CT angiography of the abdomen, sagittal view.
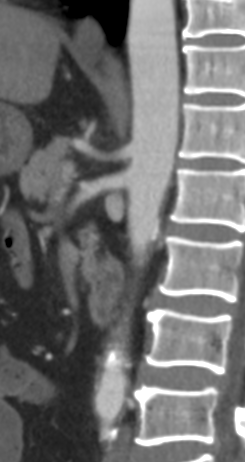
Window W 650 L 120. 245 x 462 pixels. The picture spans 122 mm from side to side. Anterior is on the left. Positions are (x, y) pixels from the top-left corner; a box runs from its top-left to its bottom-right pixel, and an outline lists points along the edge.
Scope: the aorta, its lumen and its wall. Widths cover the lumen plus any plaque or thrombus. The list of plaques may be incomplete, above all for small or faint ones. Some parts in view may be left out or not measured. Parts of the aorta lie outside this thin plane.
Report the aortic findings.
[{"segment": "aorta from the descending thoracic part to the abdominal part", "location": "(123, 0)-(179, 263)", "finding": "not aneurysmal, dissected or narrowed", "size": "up to about 24 mm wide on this picture", "non-calcified plaque or thrombus": "(137, 257); (147, 254)"},
{"segment": "abdominal aorta", "location": "(91, 334)-(130, 419)", "finding": "no aneurysm, dissection or stenosis", "size": "greatest width here about 17 mm", "patent lumen": "outline (117, 348) (121, 350) (120, 353) (124, 356) (122, 358) (129, 363) (128, 367) (122, 368) (126, 379) (124, 387) (126, 401) (114, 419) (102, 419) (95, 408) (98, 388) (96, 385) (102, 379) (105, 369) (112, 364) (117, 355) (121, 354) (116, 353)", "non-calcified plaque or thrombus": "(97, 378); (115, 338)", "calcified plaque": "(112, 357)"}]